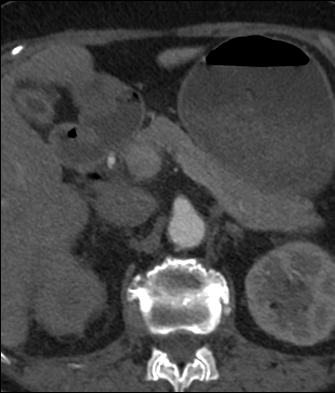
Axial CT angiography image of the aorta.
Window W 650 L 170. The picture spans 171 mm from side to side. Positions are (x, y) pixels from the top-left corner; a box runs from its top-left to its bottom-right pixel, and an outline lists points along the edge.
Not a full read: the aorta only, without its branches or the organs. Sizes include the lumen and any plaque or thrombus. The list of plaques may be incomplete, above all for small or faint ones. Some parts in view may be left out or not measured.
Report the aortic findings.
Aorta outline (181, 207) (193, 208) (203, 223) (202, 239) (189, 248) (177, 247) (169, 240) (166, 233) (169, 219): no aneurysm, dissection or stenosis, diameter about 20 mm.